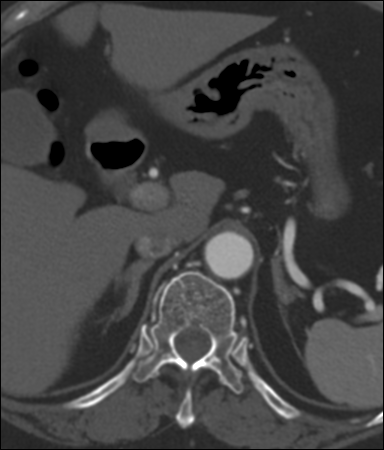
Transverse CT angiogram image through the aorta.
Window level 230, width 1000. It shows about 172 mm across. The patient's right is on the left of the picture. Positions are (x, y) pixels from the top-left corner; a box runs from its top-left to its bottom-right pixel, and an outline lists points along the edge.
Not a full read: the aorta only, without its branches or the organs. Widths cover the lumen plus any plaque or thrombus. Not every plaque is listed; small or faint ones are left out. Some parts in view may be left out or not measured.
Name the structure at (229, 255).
Lumen of the aorta.
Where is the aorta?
(206, 231)-(252, 278).
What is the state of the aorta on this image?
Not aneurysmal, dissected or narrowed.
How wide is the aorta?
Diameter about 21 mm.
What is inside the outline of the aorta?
Lumen: near 380 HU.